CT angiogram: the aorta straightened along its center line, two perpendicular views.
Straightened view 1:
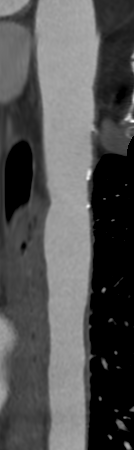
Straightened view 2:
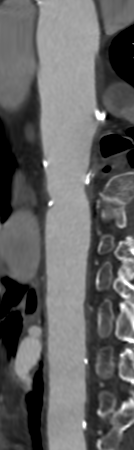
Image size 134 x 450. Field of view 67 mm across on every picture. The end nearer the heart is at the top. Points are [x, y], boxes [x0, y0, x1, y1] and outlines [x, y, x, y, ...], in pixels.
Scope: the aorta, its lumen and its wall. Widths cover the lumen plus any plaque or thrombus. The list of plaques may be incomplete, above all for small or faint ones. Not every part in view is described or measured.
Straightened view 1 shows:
Aorta from the ascending part to the descending thoracic part: outline [39, 0, 92, 0, 95, 30, 99, 35, 92, 86, 92, 165, 90, 180, 86, 183, 91, 210, 85, 305, 87, 322, 83, 326, 84, 449, 48, 448, 51, 345, 42, 262, 45, 259, 43, 231, 50, 198, 44, 168, 43, 107, 35, 43]
- finding: not aneurysmal, dissected or narrowed
- size: up to about 31 mm wide on this picture
- calcified plaque: [87, 206]; [88, 173]
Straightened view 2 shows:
Aorta from the ascending part to the descending thoracic part: outline [35, 0, 92, 0, 100, 34, 93, 68, 94, 111, 107, 114, 106, 124, 92, 137, 91, 189, 86, 194, 90, 205, 85, 304, 90, 318, 84, 340, 88, 359, 86, 449, 48, 446, 45, 224, 49, 194, 42, 162, 36, 45, 39, 7]
- finding: single lumen, without aneurysm or stenosis
- size: greatest width here about 32 mm
- non-calcified wall material: [86, 308]
- calcified plaque: [45, 163]; [87, 181]; [102, 116]
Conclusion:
No aneurysm, dissection or stenosis here. Atherosclerosis, with calcified plaque and non-calcified plaque or thrombus.